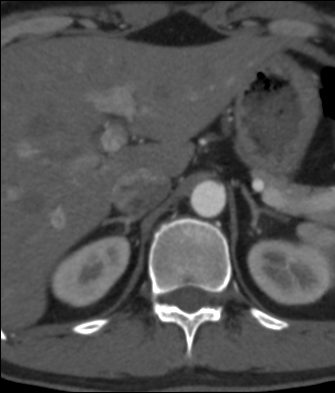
CT angiogram of the aorta, axial slice.
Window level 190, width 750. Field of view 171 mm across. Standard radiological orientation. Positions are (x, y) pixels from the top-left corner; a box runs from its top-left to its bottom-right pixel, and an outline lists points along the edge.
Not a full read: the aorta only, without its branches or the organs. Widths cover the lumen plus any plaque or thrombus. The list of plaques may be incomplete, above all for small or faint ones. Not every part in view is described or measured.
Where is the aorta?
Outline (204, 181) (213, 181) (222, 186) (224, 190) (223, 206) (215, 215) (199, 214) (191, 203) (191, 194).
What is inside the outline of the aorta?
Contrast-filled lumen: about 330 HU.
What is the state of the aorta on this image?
Normal.
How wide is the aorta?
About 18 mm across.